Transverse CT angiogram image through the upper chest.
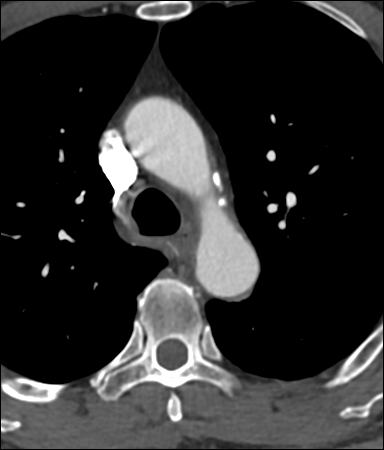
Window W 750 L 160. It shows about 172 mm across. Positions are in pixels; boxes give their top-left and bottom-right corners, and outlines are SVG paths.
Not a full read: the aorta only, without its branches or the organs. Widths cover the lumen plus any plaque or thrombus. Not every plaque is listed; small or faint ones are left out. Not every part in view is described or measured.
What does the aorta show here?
[{"segment": "aortic arch", "location": "outline M150 98L167 99L181 107L201 133L207 165L218 173L221 182L225 198L222 211L236 228L246 232L257 261L254 281L240 293L214 294L197 277L203 200L160 177L131 155L125 121L136 104Z", "finding": "no aneurysm, dissection or stenosis", "size": "cut lengthwise, about 30 mm wide", "contrast-filled lumen": "near 360 HU", "wall calcification": "(x=216, y=179)"}]